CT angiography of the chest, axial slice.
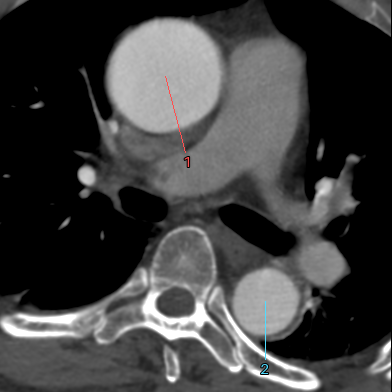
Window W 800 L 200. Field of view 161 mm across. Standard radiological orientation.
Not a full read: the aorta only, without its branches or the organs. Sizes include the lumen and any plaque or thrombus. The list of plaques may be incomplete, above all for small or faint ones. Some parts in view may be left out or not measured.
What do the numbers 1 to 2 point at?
1. Contrast-filled lumen of the ascending aorta.
2. Contrast-filled lumen of the descending aorta.
Aneurysm of the ascending aorta.